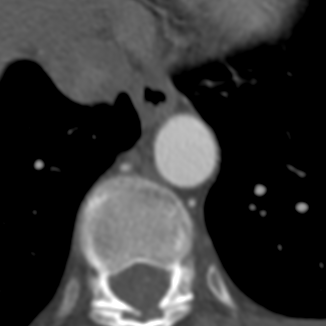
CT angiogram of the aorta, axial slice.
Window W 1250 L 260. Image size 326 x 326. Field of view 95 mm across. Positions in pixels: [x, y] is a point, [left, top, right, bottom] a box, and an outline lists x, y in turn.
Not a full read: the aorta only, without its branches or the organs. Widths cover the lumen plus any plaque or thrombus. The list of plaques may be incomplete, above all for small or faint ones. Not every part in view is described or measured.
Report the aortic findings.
Aorta: outline [176, 114, 192, 114, 199, 119, 216, 145, 213, 171, 192, 187, 168, 182, 154, 163, 157, 133]
- finding: normal
- size: 22 x 18 mm
- contrast-filled lumen: about 530 HU